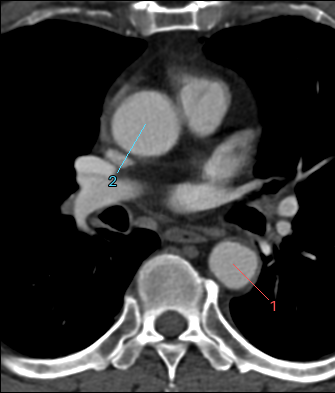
CT angiography of the chest, axial slice.
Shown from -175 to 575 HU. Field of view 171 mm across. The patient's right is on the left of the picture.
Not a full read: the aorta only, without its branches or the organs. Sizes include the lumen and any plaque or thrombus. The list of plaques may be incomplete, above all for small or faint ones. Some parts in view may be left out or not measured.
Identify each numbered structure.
1. Contrast-filled lumen of the descending thoracic aorta.
2. Contrast-filled lumen of the ascending aorta.
No aneurysm, dissection or stenosis here. Atherosclerosis, with non-calcified plaque or thrombus.